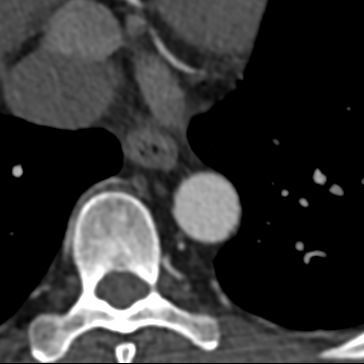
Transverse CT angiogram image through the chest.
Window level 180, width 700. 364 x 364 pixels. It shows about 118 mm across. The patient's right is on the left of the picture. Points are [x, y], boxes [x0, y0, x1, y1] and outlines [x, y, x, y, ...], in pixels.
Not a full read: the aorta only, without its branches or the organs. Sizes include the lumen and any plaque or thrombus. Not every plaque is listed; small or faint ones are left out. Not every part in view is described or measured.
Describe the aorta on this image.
Descending aorta [177, 176, 236, 239]: normal, measuring 22 by 19 mm. Contrast-filled lumen: near 290 HU.